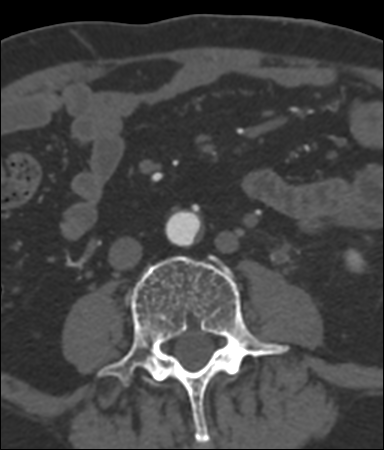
Transverse CT angiogram image through the abdomen.
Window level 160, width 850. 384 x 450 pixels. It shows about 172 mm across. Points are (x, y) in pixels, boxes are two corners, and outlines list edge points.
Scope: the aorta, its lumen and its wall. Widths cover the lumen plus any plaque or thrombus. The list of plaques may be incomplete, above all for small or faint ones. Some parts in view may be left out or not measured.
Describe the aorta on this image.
Abdominal aorta (167, 209)-(204, 245): single lumen, without aneurysm or stenosis, about 17 mm across. Patent lumen: outline (180, 212) (192, 213) (198, 220) (198, 229) (188, 245) (173, 242) (167, 233) (168, 221). Non-calcified plaque or thrombus: (198, 235), along the left wall.